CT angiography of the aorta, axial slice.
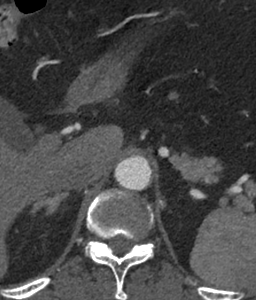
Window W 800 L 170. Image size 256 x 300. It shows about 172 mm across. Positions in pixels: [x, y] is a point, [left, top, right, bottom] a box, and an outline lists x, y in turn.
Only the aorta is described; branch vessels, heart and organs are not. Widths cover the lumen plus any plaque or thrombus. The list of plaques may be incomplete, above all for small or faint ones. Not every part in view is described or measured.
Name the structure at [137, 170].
Patent lumen of the aorta.
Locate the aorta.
Outline [131, 157, 142, 157, 149, 167, 148, 181, 140, 189, 125, 187, 115, 175, 117, 166, 123, 160].
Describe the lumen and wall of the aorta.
Patent lumen: about 330 HU.
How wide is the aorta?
24 x 22 mm.
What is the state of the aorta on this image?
Single lumen, without aneurysm or stenosis.